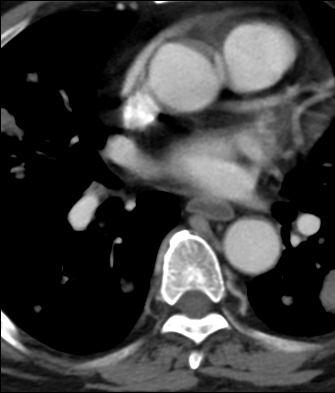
Transverse CT angiogram image through the chest.
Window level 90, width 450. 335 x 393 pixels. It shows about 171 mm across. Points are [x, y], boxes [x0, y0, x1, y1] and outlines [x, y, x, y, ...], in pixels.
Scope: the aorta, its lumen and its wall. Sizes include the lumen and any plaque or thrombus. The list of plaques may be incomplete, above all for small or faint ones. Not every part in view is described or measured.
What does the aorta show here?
Descending aorta [225, 216, 278, 271]: not aneurysmal, dissected or narrowed, 29 x 27 mm. Non-calcified plaque or thrombus: outline [254, 216, 266, 217, 277, 230, 274, 231, 262, 220, 253, 219], on the left anterior side, near 30 HU.